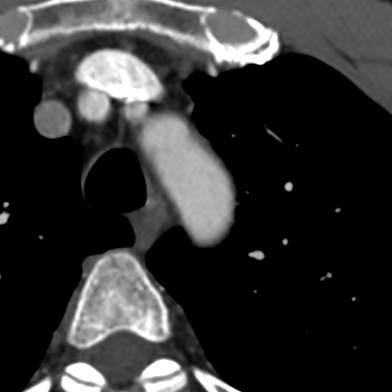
CT angiogram of the upper chest, axial slice.
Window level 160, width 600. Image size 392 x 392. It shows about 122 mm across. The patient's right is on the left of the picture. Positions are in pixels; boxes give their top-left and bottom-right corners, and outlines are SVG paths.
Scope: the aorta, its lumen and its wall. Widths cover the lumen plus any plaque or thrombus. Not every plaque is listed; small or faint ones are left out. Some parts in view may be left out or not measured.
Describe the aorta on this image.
Aortic arch: outline M162 116L181 120L188 136L227 179L231 194L229 218L213 238L199 240L191 232L163 183L155 160L144 147L146 123Z
- finding: unremarkable
- size: cut lengthwise, about 17 mm wide